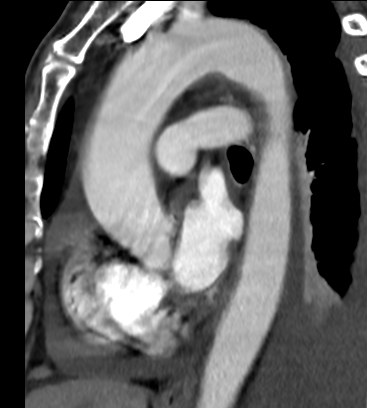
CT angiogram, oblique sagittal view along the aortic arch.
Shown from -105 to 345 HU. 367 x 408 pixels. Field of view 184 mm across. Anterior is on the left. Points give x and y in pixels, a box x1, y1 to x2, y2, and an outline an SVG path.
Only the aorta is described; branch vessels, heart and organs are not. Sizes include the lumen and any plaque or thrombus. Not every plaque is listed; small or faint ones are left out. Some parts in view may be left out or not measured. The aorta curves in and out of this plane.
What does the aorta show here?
[{"segment": "aorta from the ascending part to the descending thoracic part", "location": "x1=83 y1=10 x2=290 y2=407", "finding": "single lumen, without dissection or stenosis; this cut does not show the true width", "size": "up to about 34 mm wide on this picture"}]